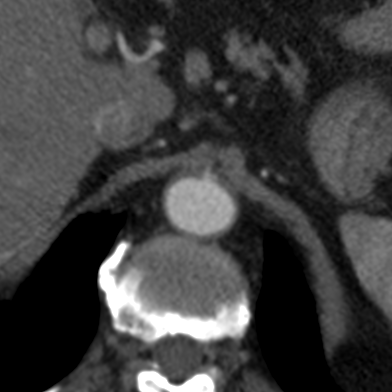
Axial CT angiography image of the aorta.
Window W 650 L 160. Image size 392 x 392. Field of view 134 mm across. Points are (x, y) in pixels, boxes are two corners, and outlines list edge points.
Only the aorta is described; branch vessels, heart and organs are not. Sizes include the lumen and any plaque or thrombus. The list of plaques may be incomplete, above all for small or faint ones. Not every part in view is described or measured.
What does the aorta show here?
Aorta (167, 173)-(235, 237): single lumen, without aneurysm or stenosis, 24 x 22 mm. Lumen: near 250 HU.